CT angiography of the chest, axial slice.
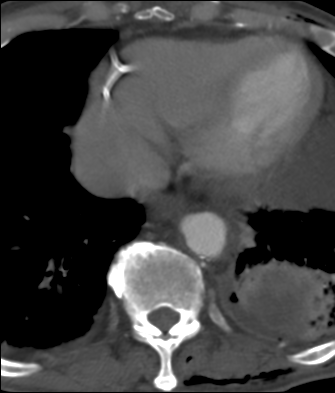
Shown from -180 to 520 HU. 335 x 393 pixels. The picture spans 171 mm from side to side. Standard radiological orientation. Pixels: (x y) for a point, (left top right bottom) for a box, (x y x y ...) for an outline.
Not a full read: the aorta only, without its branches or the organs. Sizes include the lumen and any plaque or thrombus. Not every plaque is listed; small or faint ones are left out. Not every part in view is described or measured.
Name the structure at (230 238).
Wall thickening in the descending aorta.
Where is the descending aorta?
(179 214 236 258).
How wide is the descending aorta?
Short axis about 23 mm (oblique cut).
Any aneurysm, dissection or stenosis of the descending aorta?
Non-enhancing thickening of the wall.
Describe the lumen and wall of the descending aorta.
Lumen: outline (202 214 215 216 222 222 224 230 222 246 218 252 209 257 194 251 187 244 187 237 183 230 183 223 188 217), 65% of the cross-section, near 240 HU. Wall thickening: outline (180 229 186 237 186 244 198 254 197 256 193 256 183 249 179 242), along the right wall; outline (220 216 225 217 235 227 236 245 226 257 215 258 214 255 219 252 224 243 225 230), along the left wall.